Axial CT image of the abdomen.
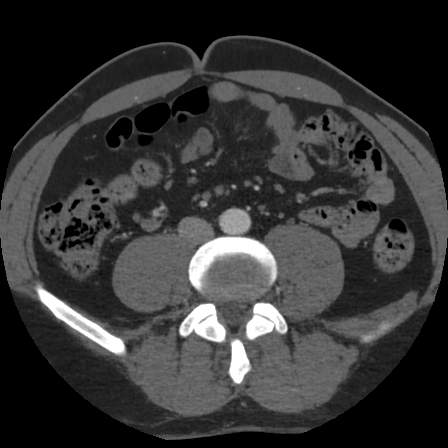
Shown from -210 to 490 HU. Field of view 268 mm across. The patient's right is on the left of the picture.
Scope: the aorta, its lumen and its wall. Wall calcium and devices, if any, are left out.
In view: abdominal aorta near its bifurcation.
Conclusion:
Arterial phase. The aortic blood measures about 220 HU. Normal aorta.